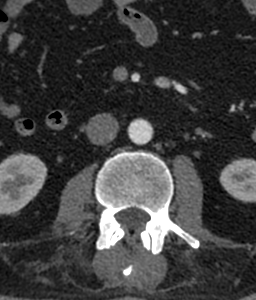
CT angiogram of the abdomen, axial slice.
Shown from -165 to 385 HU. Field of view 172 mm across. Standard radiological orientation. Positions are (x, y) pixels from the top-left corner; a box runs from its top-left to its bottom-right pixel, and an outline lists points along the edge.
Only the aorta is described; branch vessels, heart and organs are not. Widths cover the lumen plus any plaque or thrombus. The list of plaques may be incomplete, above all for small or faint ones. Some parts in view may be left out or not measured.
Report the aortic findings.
Abdominal aorta outline (137, 120) (145, 121) (151, 128) (149, 139) (142, 143) (135, 142) (129, 134) (130, 125): unremarkable, diameter about 16 mm.